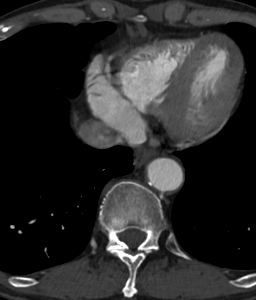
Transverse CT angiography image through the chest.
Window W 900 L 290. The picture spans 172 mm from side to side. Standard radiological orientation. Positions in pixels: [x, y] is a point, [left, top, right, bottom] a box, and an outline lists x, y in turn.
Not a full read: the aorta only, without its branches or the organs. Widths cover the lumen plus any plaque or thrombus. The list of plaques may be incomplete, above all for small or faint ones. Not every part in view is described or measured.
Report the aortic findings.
Descending aorta: outline [161, 155, 174, 157, 180, 162, 184, 170, 182, 183, 178, 188, 170, 192, 159, 191, 148, 184, 148, 166, 153, 159]
- finding: single lumen, without aneurysm or stenosis
- size: measuring 26 by 26 mm
- lumen: outline [158, 159, 169, 159, 180, 168, 181, 181, 175, 188, 161, 190, 149, 180, 149, 166]
- calcified plaque: [150, 183], on the right posterior side